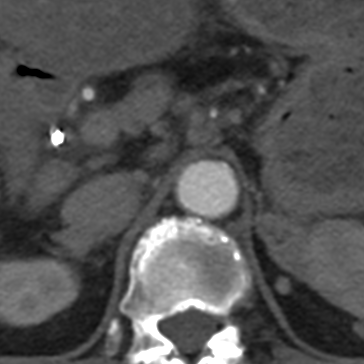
Transverse CT angiogram image through the aorta.
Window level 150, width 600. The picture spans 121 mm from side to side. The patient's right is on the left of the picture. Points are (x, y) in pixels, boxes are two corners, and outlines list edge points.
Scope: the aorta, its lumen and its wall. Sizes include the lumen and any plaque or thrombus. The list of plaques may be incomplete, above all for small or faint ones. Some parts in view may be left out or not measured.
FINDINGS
Aorta outline (199, 161) (225, 163) (232, 170) (236, 200) (219, 215) (200, 215) (179, 200) (179, 179) (183, 171): not aneurysmal, dissected or narrowed, measuring 20 by 18 mm. Patent lumen: about 250 HU.
Conclusion:
No aneurysm, dissection or stenosis here.